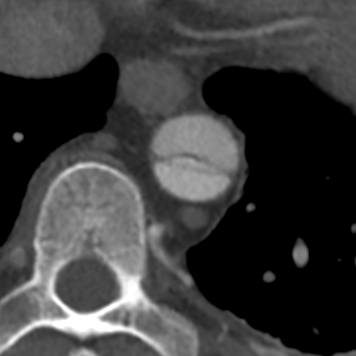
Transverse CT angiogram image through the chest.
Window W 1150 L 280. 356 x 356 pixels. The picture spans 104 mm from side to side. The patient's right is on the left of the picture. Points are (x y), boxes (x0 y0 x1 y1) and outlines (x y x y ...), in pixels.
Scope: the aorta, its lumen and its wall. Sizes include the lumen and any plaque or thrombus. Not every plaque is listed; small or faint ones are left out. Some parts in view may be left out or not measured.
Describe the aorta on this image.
Descending aorta (153 115 237 199): dissected, with a true and a false lumen, measuring 26 by 24 mm. True lumen: outline (164 156 207 159 224 172 229 182 210 199 179 197 170 193 156 176 156 161), along the posterior wall, near 420 HU. False lumen: (195 136), on the anterior side, near 350 HU.